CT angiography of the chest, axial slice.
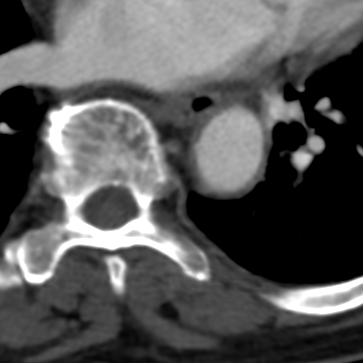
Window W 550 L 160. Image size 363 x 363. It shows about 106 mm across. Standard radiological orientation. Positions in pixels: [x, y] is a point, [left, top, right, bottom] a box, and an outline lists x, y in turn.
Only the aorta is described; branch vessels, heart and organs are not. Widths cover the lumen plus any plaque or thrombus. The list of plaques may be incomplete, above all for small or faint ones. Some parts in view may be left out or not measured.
Findings:
Descending aorta outline [230, 110, 249, 113, 267, 131, 269, 153, 263, 175, 248, 190, 234, 197, 212, 197, 190, 180, 185, 153, 192, 129, 206, 115]: not aneurysmal, dissected or narrowed, 26 x 24 mm. Contrast-filled lumen: outline [230, 110, 243, 110, 258, 122, 260, 160, 242, 185, 222, 187, 204, 176, 197, 145, 206, 127]. Non-calcified plaque or thrombus: [197, 175], on the right posterior side.
Conclusion:
No aneurysm, dissection or stenosis here. Atherosclerosis, with non-calcified plaque or thrombus.